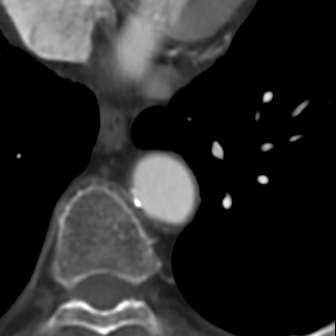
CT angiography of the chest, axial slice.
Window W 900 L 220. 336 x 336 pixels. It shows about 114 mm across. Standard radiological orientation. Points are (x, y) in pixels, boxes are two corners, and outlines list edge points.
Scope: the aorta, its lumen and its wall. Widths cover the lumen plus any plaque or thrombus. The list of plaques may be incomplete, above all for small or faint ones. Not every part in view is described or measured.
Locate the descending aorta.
Outline (148, 157) (167, 157) (175, 161) (189, 179) (193, 211) (177, 227) (155, 225) (133, 201) (131, 186) (137, 168).
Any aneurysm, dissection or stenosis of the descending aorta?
Single lumen, without aneurysm or stenosis.
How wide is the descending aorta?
Short axis about 20 mm (oblique cut).
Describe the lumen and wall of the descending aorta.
Patent lumen: near 410 HU. Non-calcified wall material: (160, 222), on the posterior side. Wall calcification: (137, 203), along the right wall.